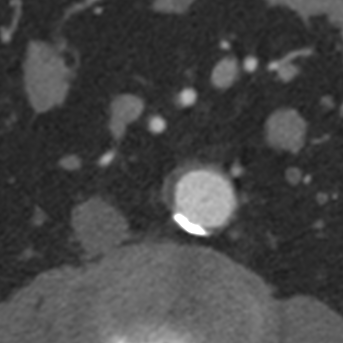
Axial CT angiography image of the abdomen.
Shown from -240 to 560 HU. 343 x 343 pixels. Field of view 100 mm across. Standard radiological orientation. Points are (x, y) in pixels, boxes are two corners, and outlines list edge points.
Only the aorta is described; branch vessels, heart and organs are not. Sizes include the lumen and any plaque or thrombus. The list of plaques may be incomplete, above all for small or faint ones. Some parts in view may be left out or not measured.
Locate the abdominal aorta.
Outline (191, 170) (212, 170) (222, 175) (233, 193) (229, 216) (205, 233) (188, 233) (172, 221) (170, 196) (177, 189) (177, 182).
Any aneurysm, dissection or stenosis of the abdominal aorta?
No aneurysm, dissection or stenosis.
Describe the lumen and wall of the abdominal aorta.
Contrast-filled lumen: near 320 HU. Calcified plaque: (191, 228), along the right posterior wall.
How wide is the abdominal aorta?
About 19 mm across.